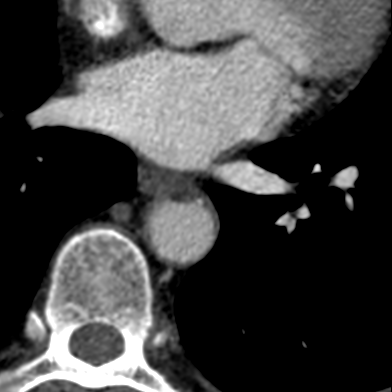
Transverse CT angiogram image through the chest.
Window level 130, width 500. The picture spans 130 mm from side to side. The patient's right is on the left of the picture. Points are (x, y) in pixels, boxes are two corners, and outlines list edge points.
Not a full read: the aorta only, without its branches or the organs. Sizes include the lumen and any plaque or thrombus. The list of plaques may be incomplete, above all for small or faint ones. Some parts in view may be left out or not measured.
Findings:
Descending aorta outline (166, 186) (199, 188) (207, 192) (217, 206) (215, 237) (196, 260) (167, 260) (156, 251) (141, 228) (141, 213) (149, 197): single lumen, without aneurysm or stenosis, 26 x 26 mm. Contrast-filled lumen: (181, 232). Non-calcified wall material: outline (166, 186) (184, 186) (187, 200) (164, 199) (154, 203) (150, 215) (142, 220) (141, 213) (149, 197), along the right anterior wall; outline (195, 188) (213, 198) (216, 215) (204, 206) (201, 197) (194, 196), on the left anterior side.
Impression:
No aneurysm, dissection or stenosis here. Atherosclerosis, with non-calcified plaque or thrombus.